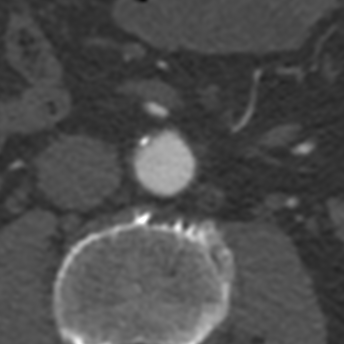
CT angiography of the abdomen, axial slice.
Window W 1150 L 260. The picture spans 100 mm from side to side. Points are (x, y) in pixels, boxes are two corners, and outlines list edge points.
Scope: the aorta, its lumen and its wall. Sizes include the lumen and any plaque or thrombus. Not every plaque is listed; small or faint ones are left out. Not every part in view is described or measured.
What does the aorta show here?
[{"segment": "abdominal aorta", "location": "(135, 132)-(194, 193)", "finding": "single lumen, without aneurysm or stenosis", "size": "about 18 mm across", "calcified plaque": "(144, 141), on the right anterior side"}]